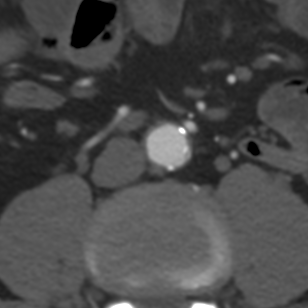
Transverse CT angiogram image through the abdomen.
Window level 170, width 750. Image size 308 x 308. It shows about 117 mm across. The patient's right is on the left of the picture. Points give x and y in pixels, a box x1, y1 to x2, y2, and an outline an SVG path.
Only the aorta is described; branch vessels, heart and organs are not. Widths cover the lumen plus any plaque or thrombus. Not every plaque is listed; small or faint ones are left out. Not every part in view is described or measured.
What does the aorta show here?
Abdominal aorta outline M163 125H174L185 131L188 156L181 165L167 167L149 156L147 139Z: no aneurysm, dissection or stenosis, about 16 mm across. Patent lumen: near 310 HU. Wall calcification: (x=182, y=130), on the left anterior side.